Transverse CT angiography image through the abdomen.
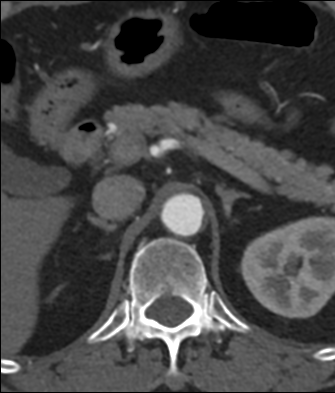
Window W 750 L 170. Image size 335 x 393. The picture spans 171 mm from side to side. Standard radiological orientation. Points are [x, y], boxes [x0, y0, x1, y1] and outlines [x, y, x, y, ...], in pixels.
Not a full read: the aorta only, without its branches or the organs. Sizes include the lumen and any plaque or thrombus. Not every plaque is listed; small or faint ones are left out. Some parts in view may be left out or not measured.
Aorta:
Abdominal aorta outline [179, 194, 193, 195, 206, 207, 206, 212, 201, 217, 201, 224, 189, 235, 175, 233, 162, 220, 164, 204, 171, 197]: not aneurysmal, dissected or narrowed, measuring 22 by 21 mm.
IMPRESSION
No aneurysm, dissection or stenosis here.